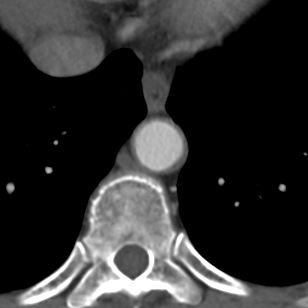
Axial CT angiography image of the aorta.
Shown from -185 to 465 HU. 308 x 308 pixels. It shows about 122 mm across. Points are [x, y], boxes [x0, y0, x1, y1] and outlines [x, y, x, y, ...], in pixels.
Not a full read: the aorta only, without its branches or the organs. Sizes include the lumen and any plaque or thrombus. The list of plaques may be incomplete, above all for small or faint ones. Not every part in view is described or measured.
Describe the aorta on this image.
Aorta: [136, 121, 181, 168]
- finding: not aneurysmal, dissected or narrowed
- size: measuring 19 by 18 mm